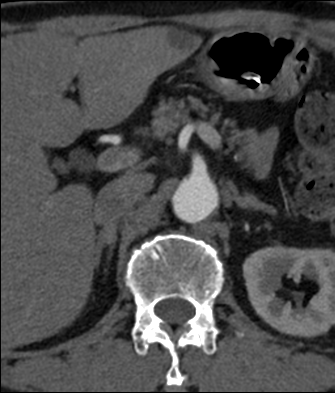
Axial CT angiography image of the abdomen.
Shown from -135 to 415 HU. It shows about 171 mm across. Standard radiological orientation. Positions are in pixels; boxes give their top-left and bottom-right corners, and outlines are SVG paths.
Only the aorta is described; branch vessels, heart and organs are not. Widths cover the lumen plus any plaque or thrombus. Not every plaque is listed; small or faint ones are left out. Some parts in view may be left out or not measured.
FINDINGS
Abdominal aorta outline M190 177L206 178L216 192V205L203 218L194 222L183 219L174 208L176 191L181 183Z: not aneurysmal, dissected or narrowed, about 22 mm across. Contrast-filled lumen: about 250 HU.
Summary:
No aneurysm, dissection or stenosis here.